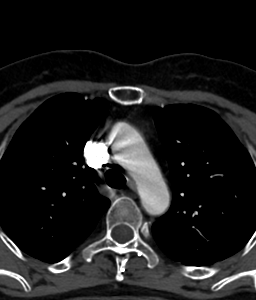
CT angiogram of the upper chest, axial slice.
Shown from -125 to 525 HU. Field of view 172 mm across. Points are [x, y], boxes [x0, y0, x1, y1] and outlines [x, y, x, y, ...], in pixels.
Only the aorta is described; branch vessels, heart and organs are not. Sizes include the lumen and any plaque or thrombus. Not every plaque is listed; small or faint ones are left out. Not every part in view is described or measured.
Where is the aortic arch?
Outline [118, 123, 127, 124, 139, 134, 159, 171, 169, 195, 167, 207, 159, 214, 150, 214, 144, 208, 137, 191, 136, 181, 130, 171, 113, 159, 113, 150, 107, 143, 107, 139, 113, 127].
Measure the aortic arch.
Seen along its length, about 22 mm in width.
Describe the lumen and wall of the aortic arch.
Patent lumen: about 320 HU.
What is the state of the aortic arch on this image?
Single lumen, without aneurysm or stenosis.